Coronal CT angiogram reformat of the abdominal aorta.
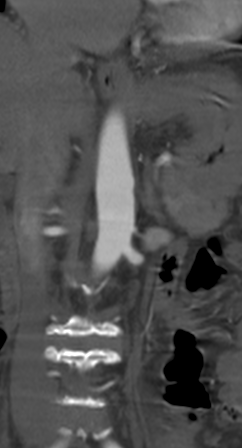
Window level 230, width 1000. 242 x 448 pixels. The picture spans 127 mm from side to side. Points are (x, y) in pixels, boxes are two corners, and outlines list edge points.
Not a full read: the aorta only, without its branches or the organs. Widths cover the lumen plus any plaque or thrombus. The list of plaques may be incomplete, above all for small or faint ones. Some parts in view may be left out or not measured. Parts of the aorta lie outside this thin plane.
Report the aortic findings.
Abdominal aorta: (94, 114)-(134, 269)
- finding: no aneurysm, dissection or stenosis
- size: greatest width here about 20 mm